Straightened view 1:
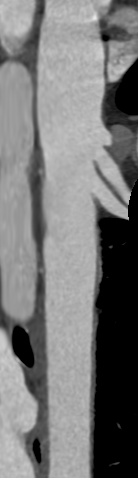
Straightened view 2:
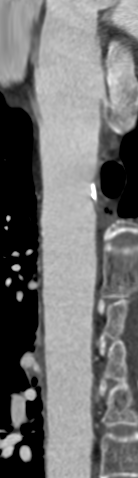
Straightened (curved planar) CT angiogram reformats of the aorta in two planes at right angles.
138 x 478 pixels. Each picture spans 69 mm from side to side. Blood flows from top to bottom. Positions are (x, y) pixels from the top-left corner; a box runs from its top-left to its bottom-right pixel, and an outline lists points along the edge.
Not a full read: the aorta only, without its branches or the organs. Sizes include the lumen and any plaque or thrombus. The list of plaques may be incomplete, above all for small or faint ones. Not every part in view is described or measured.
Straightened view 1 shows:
Aorta from the ascending part to the descending thoracic part outline (45, 0) (109, 0) (107, 11) (100, 13) (97, 20) (98, 37) (104, 49) (100, 119) (110, 136) (94, 168) (100, 198) (92, 199) (96, 268) (90, 342) (89, 477) (48, 477) (49, 387) (43, 254) (47, 221) (42, 196) (45, 163) (37, 119) (38, 48): not aneurysmal, dissected or narrowed, up to about 34 mm wide on this picture.
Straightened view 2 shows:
Aorta from the ascending part to the descending thoracic part outline (46, 0) (93, 2) (98, 9) (96, 36) (104, 72) (106, 94) (99, 115) (94, 173) (97, 204) (94, 212) (96, 271) (90, 354) (93, 435) (90, 477) (47, 477) (48, 386) (43, 248) (39, 239) (43, 178) (34, 75): not aneurysmal, dissected or narrowed, up to about 34 mm wide on this picture. Wall calcification: (94, 195).
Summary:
No aneurysm, dissection or stenosis here. Atherosclerosis, with calcified plaque.